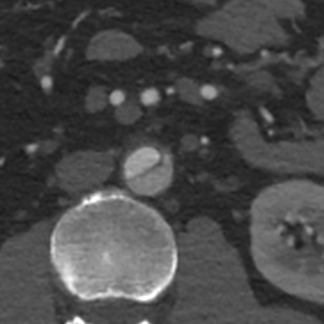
Transverse CT angiogram image through the abdomen.
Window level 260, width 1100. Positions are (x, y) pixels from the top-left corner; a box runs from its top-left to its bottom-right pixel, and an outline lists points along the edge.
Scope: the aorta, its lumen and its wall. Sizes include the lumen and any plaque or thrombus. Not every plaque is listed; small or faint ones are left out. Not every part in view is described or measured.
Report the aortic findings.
Abdominal aorta (124, 141)-(169, 192): dissected, with a true and a false lumen. True lumen: outline (142, 147) (152, 147) (157, 152) (157, 160) (141, 174) (127, 179) (124, 164) (130, 154), on the right anterior side, about 390 HU. False lumen: (146, 184), along the posterior wall, about 250 HU. Non-calcified plaque or thrombus: outline (136, 141) (162, 143) (167, 153) (160, 154) (152, 146) (142, 146) (132, 151) (131, 146), on the anterior side, near 50 HU.